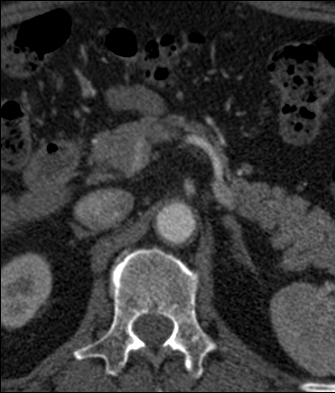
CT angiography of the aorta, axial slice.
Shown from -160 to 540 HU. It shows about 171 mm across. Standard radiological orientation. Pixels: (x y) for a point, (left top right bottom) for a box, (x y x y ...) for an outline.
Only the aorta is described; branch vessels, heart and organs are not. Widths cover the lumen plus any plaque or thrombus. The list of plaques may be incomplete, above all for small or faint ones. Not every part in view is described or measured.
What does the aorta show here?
Aorta outline (173 203 182 204 193 215 194 228 183 241 167 239 157 227 157 215): no aneurysm, dissection or stenosis, about 19 mm across. Patent lumen: about 260 HU.